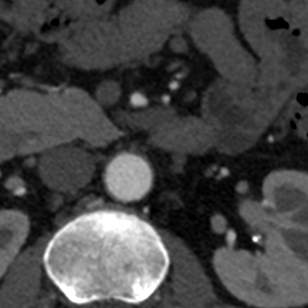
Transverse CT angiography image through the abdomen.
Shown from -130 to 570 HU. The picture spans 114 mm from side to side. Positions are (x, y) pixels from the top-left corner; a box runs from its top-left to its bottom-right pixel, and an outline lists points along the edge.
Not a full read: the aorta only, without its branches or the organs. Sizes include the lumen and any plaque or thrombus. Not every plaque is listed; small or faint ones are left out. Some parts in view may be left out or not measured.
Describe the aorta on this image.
Abdominal aorta (109, 157)-(149, 197): no aneurysm, dissection or stenosis, 16 x 15 mm. Lumen: about 340 HU.